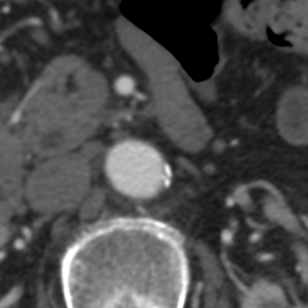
CT angiogram of the abdomen, axial slice.
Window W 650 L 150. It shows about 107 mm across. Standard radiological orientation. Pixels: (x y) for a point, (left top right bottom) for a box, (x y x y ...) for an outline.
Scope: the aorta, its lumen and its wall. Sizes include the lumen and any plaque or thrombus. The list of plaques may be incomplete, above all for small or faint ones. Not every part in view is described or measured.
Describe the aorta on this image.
Abdominal aorta (106 141 169 196): no aneurysm, dissection or stenosis, about 18 mm wide, cut at a slant.